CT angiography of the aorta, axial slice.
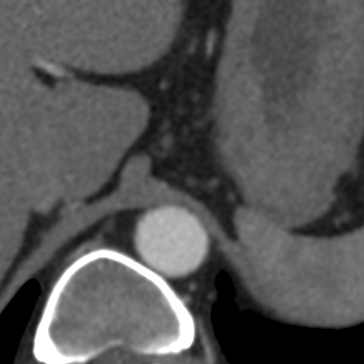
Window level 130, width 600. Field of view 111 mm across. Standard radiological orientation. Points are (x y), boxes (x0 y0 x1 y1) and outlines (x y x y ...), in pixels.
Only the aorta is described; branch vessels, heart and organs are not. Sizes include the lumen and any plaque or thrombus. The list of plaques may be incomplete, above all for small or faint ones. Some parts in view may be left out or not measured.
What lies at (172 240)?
Lumen of the aorta.
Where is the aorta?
Outline (166 206 184 208 206 232 202 259 178 275 157 271 137 248 139 222 149 212).
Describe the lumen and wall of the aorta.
Lumen: about 250 HU.
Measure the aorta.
22 x 20 mm.
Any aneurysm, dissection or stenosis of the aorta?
Single lumen, without aneurysm or stenosis.